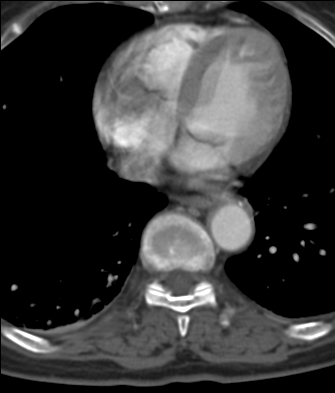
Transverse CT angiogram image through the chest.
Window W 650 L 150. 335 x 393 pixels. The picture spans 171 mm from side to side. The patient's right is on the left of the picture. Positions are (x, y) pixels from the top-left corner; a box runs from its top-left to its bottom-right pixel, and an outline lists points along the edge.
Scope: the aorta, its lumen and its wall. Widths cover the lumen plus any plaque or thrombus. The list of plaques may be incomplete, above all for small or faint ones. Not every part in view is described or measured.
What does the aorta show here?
[{"segment": "descending thoracic aorta", "location": "(211, 202)-(251, 249)", "finding": "not aneurysmal, dissected or narrowed", "size": "measuring 25 by 21 mm", "patent lumen": "near 290 HU"}]